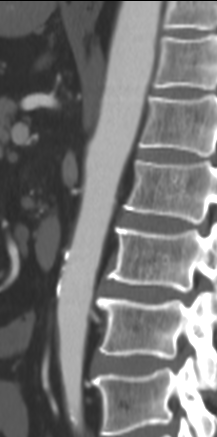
Sagittal CT angiography reformat of the abdominal aorta.
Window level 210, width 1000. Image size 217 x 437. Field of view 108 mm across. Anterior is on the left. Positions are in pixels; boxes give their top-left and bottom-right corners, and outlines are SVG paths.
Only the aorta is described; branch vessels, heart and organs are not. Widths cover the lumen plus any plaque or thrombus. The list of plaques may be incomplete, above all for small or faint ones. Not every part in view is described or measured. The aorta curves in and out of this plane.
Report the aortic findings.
Aorta from the descending thoracic part to the abdominal part: outline M122 1H161V4L151 78L146 88L136 133L120 174L112 212L102 243L101 261L94 286L92 316L86 324L80 388L60 366L59 328L55 314V283L64 246L68 244L80 213L87 146L98 122L110 48Z
- finding: no aneurysm, dissection or stenosis
- size: greatest width here about 22 mm
- wall calcification: (x=59, y=288); (x=67, y=255)